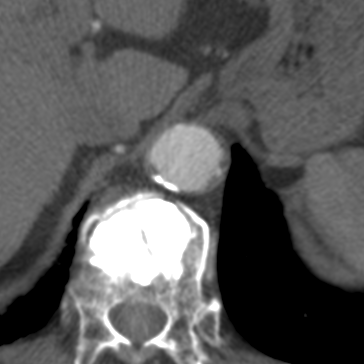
Transverse CT angiography image through the aorta.
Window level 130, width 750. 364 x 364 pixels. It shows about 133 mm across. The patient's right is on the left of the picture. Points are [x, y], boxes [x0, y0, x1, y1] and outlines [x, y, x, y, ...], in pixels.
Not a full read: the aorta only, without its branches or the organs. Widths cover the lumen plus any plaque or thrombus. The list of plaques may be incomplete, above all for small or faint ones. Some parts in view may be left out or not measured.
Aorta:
Aorta [146, 118, 226, 196]: not aneurysmal, dissected or narrowed, about 29 mm across. Contrast-filled lumen: [189, 155]. Non-calcified plaque or thrombus: [163, 128], on the right anterior side; [213, 180], on the left posterior side; [222, 161], along the left wall. Calcified plaque: [170, 186], along the right posterior wall.
Summary:
No aneurysm, dissection or stenosis here. Atherosclerosis, with calcified plaque and non-calcified plaque or thrombus.